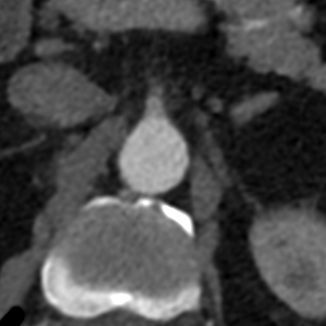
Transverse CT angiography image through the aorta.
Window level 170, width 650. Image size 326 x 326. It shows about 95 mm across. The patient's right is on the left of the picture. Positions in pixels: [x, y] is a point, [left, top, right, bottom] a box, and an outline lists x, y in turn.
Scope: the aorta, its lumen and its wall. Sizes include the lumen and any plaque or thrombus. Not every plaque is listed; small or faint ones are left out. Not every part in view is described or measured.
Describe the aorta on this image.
[{"segment": "aorta", "location": "outline [149, 116, 161, 116, 184, 144, 182, 174, 163, 191, 140, 191, 128, 181, 121, 167, 121, 153, 128, 137]", "finding": "unremarkable", "size": "22 x 18 mm"}]